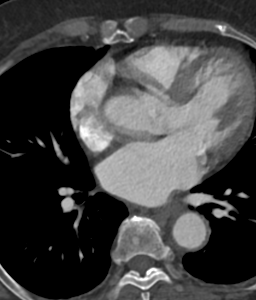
Axial CT angiography image of the chest.
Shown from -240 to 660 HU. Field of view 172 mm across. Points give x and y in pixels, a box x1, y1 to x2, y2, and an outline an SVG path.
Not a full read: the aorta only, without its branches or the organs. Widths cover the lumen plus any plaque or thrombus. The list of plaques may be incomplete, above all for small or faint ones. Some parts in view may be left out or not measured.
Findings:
Descending aorta x1=173 y1=213 x2=209 y2=250: no aneurysm, dissection or stenosis, 25 x 24 mm.
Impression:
No aneurysm, dissection or stenosis here.